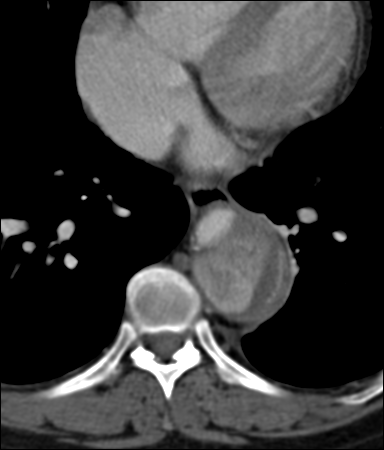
Transverse CT angiography image through the chest.
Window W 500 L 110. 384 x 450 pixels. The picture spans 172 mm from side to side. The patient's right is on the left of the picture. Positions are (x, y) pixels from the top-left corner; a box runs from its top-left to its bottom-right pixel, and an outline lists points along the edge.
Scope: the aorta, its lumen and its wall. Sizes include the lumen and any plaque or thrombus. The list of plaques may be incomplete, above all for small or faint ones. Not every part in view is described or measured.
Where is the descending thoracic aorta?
Outline (224, 207) (242, 207) (263, 216) (271, 221) (287, 240) (293, 267) (290, 290) (284, 302) (266, 317) (250, 321) (224, 317) (204, 300) (198, 288) (192, 264) (192, 243) (195, 233) (200, 222) (212, 210).
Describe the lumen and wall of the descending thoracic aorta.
True lumen: outline (216, 209) (230, 209) (234, 213) (230, 228) (217, 244) (200, 245) (197, 236) (198, 225), on the right anterior side, near 180 HU. False lumen: (240, 295), on the right posterior side, about 130 HU. Non-calcified wall material: (228, 279), on the right posterior side; (259, 230), on the left anterior side.
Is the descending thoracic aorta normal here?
Dissected, with a true and a false lumen.
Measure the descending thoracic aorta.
Short axis about 44 mm (oblique cut).